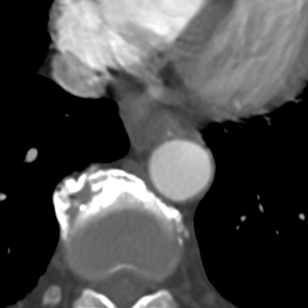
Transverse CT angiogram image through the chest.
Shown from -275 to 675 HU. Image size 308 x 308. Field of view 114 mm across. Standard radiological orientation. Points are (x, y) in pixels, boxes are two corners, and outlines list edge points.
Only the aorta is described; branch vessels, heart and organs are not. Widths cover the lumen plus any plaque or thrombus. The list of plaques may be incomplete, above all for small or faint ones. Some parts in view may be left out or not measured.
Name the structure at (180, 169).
Lumen of the descending aorta.
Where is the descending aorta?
(151, 142)-(210, 199).
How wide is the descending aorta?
Measuring 22 by 21 mm.
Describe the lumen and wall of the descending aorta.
Lumen: near 410 HU.
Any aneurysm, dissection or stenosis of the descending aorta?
Not aneurysmal, dissected or narrowed.